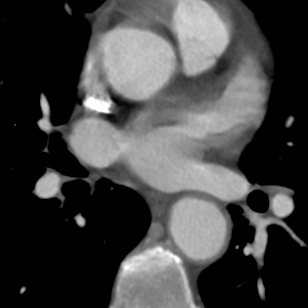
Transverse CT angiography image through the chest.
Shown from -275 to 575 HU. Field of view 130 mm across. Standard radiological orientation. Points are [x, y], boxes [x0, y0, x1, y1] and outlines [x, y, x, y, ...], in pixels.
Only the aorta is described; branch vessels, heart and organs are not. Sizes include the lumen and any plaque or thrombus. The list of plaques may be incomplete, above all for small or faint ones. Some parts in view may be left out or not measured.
FINDINGS
Proximal ascending aorta [100, 27, 174, 98]: no aneurysm, dissection or stenosis, measuring 33 by 28 mm.
Descending aorta [170, 199, 225, 258]: not aneurysmal, dissected or narrowed, measuring 26 by 23 mm.
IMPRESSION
No aneurysm, dissection or stenosis here.